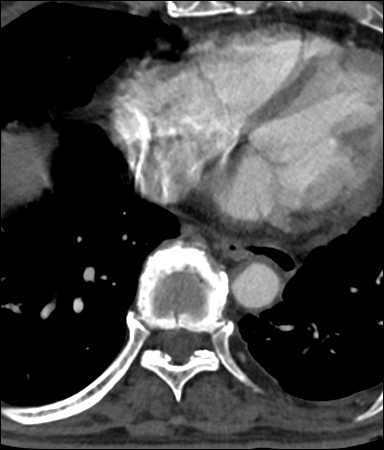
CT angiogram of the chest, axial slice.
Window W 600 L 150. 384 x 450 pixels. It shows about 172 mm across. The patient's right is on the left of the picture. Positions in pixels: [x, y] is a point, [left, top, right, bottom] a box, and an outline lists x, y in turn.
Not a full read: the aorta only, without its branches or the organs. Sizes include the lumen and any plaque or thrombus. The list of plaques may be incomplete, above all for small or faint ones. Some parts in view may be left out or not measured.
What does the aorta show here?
Descending thoracic aorta [234, 264, 276, 306]: single lumen, without aneurysm or stenosis, 20 x 18 mm. Lumen: about 260 HU.